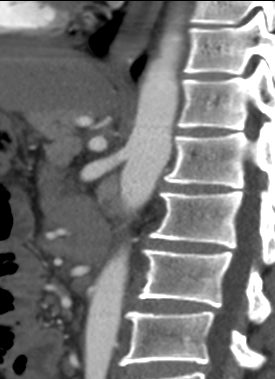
Sagittal CT angiogram reformat of the abdominal aorta.
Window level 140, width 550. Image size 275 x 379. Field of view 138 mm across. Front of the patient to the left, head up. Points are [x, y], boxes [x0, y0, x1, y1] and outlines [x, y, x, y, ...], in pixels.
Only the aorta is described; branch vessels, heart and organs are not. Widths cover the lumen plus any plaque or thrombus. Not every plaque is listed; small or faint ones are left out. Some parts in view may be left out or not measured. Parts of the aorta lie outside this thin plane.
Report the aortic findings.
[{"segment": "aorta from the diaphragm to the abdominal part", "location": "outline [168, 35, 179, 37, 171, 63, 176, 89, 169, 128, 169, 153, 147, 197, 135, 206, 128, 206, 122, 192, 123, 172, 128, 160, 123, 157, 122, 150, 130, 141, 143, 88, 152, 66, 162, 58]", "finding": "unremarkable", "size": "up to about 20 mm wide on this picture"},
{"segment": "abdominal aorta", "location": "outline [121, 253, 125, 253, 125, 260, 114, 344, 107, 361, 87, 361, 87, 329, 97, 284, 105, 269, 112, 261, 120, 257]", "finding": "unremarkable", "size": "greatest width here about 14 mm"}]